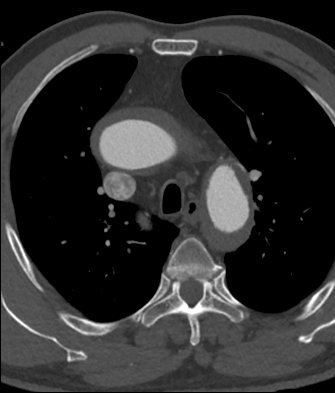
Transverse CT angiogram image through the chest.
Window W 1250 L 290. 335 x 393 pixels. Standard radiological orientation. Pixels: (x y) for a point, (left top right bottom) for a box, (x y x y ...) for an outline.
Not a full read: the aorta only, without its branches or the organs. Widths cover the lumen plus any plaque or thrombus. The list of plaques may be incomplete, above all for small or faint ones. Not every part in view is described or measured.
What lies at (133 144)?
True lumen of the ascending aorta.
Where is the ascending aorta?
(90 107 197 169).
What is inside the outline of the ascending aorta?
True lumen: outline (129 119 150 122 161 128 175 142 175 152 169 158 159 163 133 169 118 167 106 161 100 150 100 137 103 130 114 123), near 500 HU. False lumen: (182 138), about 50 HU.
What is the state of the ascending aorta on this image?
Dissected, with a true and a false lumen.
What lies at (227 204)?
True lumen of the descending aorta.
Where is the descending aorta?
(202 157 256 250).
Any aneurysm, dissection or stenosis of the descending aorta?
Dissection, with two lumens.
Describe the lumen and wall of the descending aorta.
True lumen: outline (222 165 228 166 233 171 241 190 244 190 245 198 248 199 247 219 239 228 228 232 222 231 214 225 207 207 206 194 210 179 216 168). False lumen: (222 240), about 50 HU.
The ascending aorta is involved: Stanford type A.